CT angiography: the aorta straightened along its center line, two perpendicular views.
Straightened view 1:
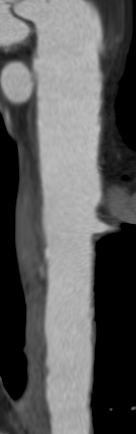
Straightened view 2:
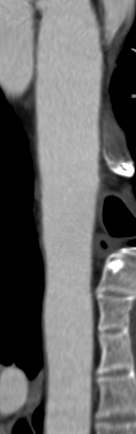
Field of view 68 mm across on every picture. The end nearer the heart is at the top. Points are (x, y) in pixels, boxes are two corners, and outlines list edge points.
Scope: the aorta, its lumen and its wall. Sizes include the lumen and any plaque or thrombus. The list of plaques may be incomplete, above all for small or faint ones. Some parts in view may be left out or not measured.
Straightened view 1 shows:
Aorta from the ascending part to the descending thoracic part (33, 0)-(101, 433): single lumen, without aneurysm or stenosis, up to about 32 mm wide on this picture.
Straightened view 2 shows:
Aorta from the ascending part to the descending thoracic part (35, 0)-(102, 433): no aneurysm, dissection or stenosis, greatest width here about 32 mm.
Impression:
No aneurysm, dissection or stenosis here.